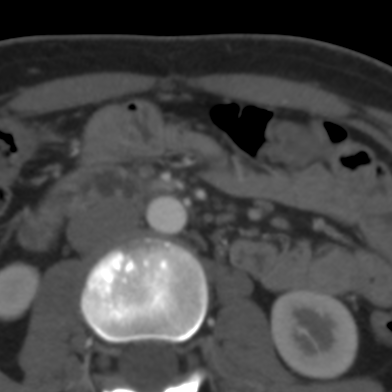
CT angiogram of the abdomen, axial slice.
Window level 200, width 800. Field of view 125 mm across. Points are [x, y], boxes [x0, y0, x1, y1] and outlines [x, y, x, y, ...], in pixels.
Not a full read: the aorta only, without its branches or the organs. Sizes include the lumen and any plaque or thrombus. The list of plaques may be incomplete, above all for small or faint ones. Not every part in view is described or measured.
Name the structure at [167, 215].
Lumen of the abdominal aorta.
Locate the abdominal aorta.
Outline [158, 198, 171, 198, 182, 207, 184, 222, 177, 231, 161, 231, 150, 222, 150, 204].
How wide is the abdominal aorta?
Diameter about 11 mm.
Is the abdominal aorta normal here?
Single lumen, without aneurysm or stenosis.
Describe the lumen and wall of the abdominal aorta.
Lumen: near 280 HU.